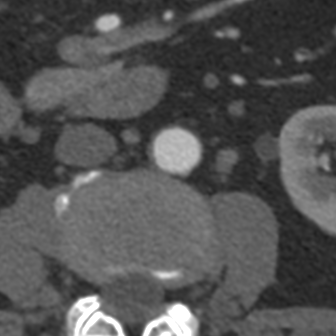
CT angiography of the abdomen, axial slice.
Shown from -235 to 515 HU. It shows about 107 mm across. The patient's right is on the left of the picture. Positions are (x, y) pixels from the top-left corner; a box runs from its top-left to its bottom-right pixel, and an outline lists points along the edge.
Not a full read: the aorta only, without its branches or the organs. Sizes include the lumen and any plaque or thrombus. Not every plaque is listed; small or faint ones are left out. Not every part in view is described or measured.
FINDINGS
Abdominal aorta outline (172, 129) (189, 134) (197, 144) (197, 158) (182, 171) (172, 171) (156, 158) (156, 140): single lumen, without aneurysm or stenosis, diameter about 13 mm.
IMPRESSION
No aneurysm, dissection or stenosis here.